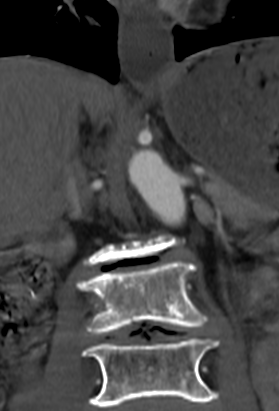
CT angiography of the abdomen, coronal view.
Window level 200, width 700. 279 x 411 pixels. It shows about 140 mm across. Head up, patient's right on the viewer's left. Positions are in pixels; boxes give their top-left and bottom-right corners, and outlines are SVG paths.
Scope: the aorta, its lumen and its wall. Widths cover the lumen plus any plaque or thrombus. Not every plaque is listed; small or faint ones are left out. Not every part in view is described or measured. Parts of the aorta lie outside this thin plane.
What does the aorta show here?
Abdominal aorta outline M140 150H145L162 159L178 177L185 204V217L177 224L165 223L153 215L149 207L145 205L144 197L130 180L129 163L135 152Z: no aneurysm, dissection or stenosis, greatest width here about 20 mm.